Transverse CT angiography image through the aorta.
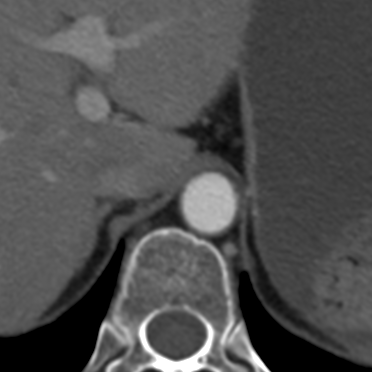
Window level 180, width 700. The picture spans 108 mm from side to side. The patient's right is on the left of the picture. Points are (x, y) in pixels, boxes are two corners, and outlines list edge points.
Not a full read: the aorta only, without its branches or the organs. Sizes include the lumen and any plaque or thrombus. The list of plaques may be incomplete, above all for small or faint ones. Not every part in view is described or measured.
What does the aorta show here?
Aorta: (182, 173)-(236, 231)
- finding: normal
- size: diameter about 17 mm
- contrast-filled lumen: near 320 HU